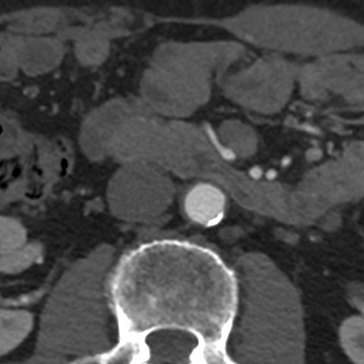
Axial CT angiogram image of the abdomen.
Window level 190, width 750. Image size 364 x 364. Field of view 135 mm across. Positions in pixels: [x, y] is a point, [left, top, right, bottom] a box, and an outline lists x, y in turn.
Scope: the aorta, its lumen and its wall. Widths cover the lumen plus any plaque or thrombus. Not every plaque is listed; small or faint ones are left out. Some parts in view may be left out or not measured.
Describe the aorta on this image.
Abdominal aorta outline [197, 184, 210, 184, 225, 197, 223, 216, 214, 225, 194, 221, 184, 209, 186, 195]: not aneurysmal, dissected or narrowed, 16 x 15 mm. Lumen: about 340 HU. Wall calcification: [215, 221], on the left posterior side.